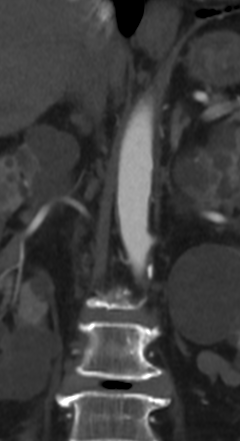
CT angiography of the abdomen, coronal view.
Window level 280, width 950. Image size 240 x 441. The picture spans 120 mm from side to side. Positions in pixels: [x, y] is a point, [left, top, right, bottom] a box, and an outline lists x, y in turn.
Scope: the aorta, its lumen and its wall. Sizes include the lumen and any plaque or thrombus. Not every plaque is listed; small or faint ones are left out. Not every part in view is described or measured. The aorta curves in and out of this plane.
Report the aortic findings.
Abdominal aorta: outline [141, 108, 150, 110, 152, 128, 152, 168, 150, 195, 147, 199, 148, 226, 146, 228, 152, 242, 144, 261, 145, 265, 150, 265, 152, 270, 150, 274, 146, 274, 144, 269, 135, 272, 121, 234, 117, 203, 118, 163, 122, 142, 129, 121]
- finding: not aneurysmal, dissected or narrowed
- size: greatest width here about 17 mm
- calcified plaque: [149, 269]